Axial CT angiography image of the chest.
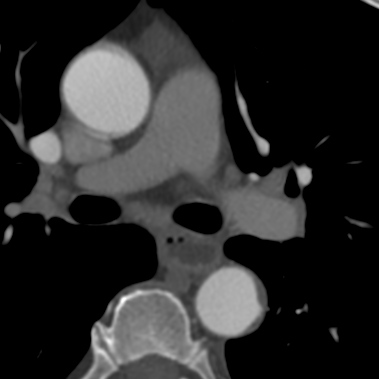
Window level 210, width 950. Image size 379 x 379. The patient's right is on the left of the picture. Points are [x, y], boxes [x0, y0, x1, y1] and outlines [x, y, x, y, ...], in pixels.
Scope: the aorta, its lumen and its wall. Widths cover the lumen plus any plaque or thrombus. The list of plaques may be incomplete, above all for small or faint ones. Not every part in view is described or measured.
Findings:
Ascending aorta [64, 47, 148, 133]: no aneurysm, dissection or stenosis.
Descending thoracic aorta [197, 268, 263, 333]: not aneurysmal, dissected or narrowed. Patent lumen: near 380 HU.
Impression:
No aneurysm, dissection or stenosis here.